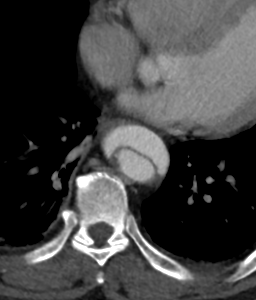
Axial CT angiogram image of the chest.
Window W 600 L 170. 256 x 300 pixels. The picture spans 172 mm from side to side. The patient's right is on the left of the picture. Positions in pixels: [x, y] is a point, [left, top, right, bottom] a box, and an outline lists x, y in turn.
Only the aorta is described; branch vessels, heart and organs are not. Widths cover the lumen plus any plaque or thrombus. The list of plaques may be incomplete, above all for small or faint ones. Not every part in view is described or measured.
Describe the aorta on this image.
Descending thoracic aorta outline [126, 126, 143, 127, 161, 140, 167, 154, 168, 162, 164, 175, 157, 182, 150, 185, 140, 185, 133, 182, 123, 176, 107, 156, 105, 152, 105, 139, 115, 129]: dissection, about 35 mm wide, cut at a slant. True lumen: outline [121, 150, 132, 151, 138, 156, 146, 159, 153, 168, 150, 177, 139, 180, 126, 174, 121, 169, 121, 163, 119, 161], on the posterior side, about 270 HU. False lumen: outline [126, 126, 143, 127, 161, 140, 168, 158, 164, 173, 158, 172, 159, 168, 152, 158, 130, 145, 120, 144, 116, 146, 108, 156, 107, 155, 105, 152, 105, 139, 115, 129], along the anterior wall, about 280 HU. Non-calcified wall material: outline [120, 145, 130, 146, 152, 159, 158, 168, 157, 172, 164, 175, 150, 185, 133, 182, 133, 180, 144, 181, 150, 178, 154, 168, 141, 155, 129, 149, 121, 149, 118, 154, 120, 169, 128, 176, 123, 176, 113, 162, 113, 152], along the posterior wall, near 80 HU.